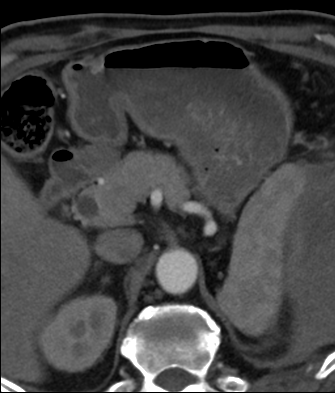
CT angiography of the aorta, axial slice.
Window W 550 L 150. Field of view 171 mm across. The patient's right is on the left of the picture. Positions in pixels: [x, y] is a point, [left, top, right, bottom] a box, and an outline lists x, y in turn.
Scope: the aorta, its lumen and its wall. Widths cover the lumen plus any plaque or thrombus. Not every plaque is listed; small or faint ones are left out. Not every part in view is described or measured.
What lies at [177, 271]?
Patent lumen of the aorta.
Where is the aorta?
[156, 249, 197, 292].
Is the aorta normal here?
No aneurysm, dissection or stenosis.
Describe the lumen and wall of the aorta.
Patent lumen: about 230 HU.
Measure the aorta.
Measuring 23 by 21 mm.